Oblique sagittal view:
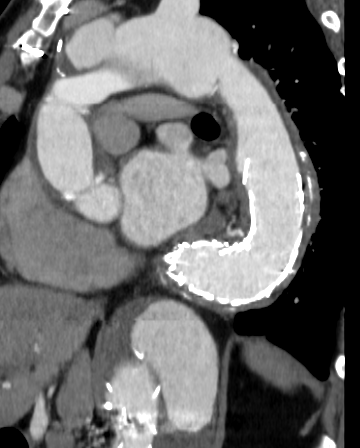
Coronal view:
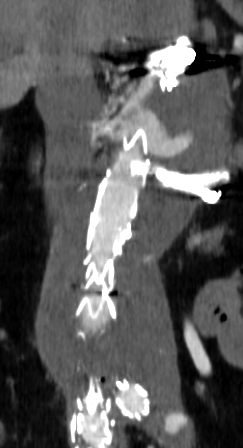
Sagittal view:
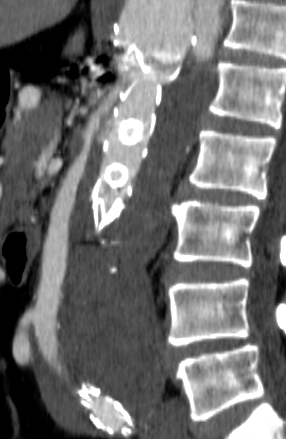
Oblique sagittal, coronal and sagittal CT reformats along the aorta.
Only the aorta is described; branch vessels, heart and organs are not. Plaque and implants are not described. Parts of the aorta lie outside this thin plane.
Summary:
Arterial phase. Taken as a whole, the scan shows an aortic aneurysm.